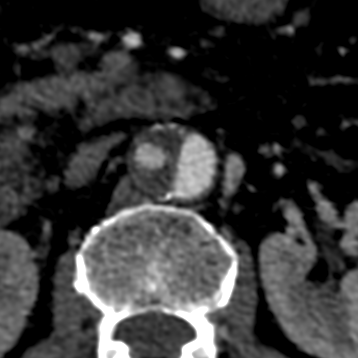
Transverse CT angiography image through the abdomen.
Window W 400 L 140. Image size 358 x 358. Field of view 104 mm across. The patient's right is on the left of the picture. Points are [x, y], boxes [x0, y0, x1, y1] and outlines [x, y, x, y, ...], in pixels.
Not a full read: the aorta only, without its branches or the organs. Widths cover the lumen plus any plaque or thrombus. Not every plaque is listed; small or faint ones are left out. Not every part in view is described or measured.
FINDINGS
Abdominal aorta outline [159, 124, 195, 133, 214, 152, 214, 174, 193, 197, 149, 192, 140, 188, 128, 171, 128, 148, 133, 138]: dissection, with two lumens, 26 x 21 mm. True lumen: outline [193, 134, 214, 152, 214, 174, 198, 194, 181, 197, 173, 186, 176, 164, 185, 139], along the left wall. False lumen: outline [140, 145, 150, 145, 164, 155, 159, 167, 147, 167, 137, 160], on the right side, about 170 HU. Non-calcified wall material: outline [159, 124, 179, 126, 188, 133, 175, 164, 172, 188, 166, 194, 140, 188, 128, 171, 128, 148, 133, 138], along the right wall, near 30 HU.
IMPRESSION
Dissection of the abdominal aorta.